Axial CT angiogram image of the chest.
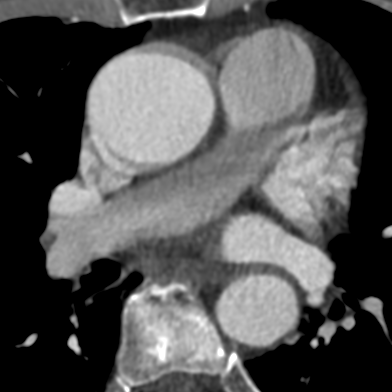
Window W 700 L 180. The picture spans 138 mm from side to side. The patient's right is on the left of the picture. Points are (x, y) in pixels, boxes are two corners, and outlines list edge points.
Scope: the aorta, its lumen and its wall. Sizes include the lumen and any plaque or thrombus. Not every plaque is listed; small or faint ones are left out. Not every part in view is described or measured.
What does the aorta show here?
Ascending aorta outline (154, 44) (174, 46) (203, 65) (215, 108) (207, 131) (186, 154) (174, 162) (130, 171) (101, 151) (88, 123) (88, 96) (99, 72) (109, 62) (128, 50): mildly dilated, about 44 mm across. Lumen: near 360 HU.
Descending aorta outline (248, 275) (279, 277) (295, 295) (297, 315) (293, 325) (270, 344) (237, 341) (221, 328) (218, 320) (218, 302) (223, 291) (237, 279): not aneurysmal, dissected or narrowed, measuring 29 by 25 mm.